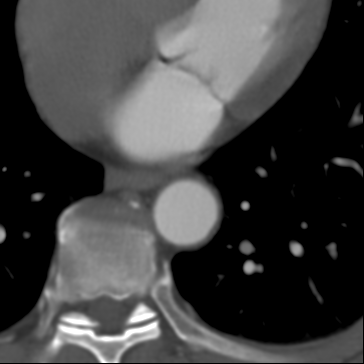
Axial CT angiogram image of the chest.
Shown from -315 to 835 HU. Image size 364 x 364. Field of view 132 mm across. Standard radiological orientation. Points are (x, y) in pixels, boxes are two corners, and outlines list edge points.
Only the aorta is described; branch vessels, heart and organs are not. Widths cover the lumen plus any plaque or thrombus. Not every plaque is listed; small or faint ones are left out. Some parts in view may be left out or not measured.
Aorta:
Descending thoracic aorta (153, 179)-(217, 245): single lumen, without aneurysm or stenosis, diameter about 24 mm.
Summary:
No aneurysm, dissection or stenosis here.